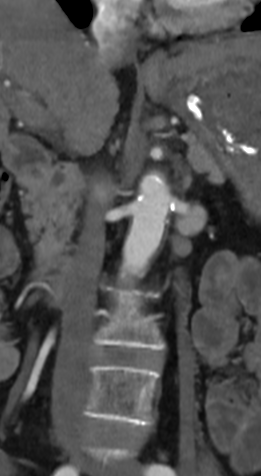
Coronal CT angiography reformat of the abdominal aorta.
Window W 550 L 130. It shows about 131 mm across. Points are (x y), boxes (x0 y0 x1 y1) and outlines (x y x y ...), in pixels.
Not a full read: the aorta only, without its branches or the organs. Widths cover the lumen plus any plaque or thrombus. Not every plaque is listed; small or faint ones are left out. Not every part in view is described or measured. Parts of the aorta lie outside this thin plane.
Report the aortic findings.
Abdominal aorta outline (151 171 166 179 168 191 177 201 186 203 187 209 180 209 170 216 169 234 164 248 157 253 158 259 150 262 133 284 122 284 126 271 123 269 124 244 131 219 126 207 134 201 143 176): not aneurysmal, dissected or narrowed, up to about 20 mm wide on this picture. Lumen: outline (154 171 161 174 169 195 185 203 187 208 175 212 175 203 170 203 158 245 136 274 129 272 124 266 126 261 124 244 130 234 134 219 131 214 127 214 126 207 135 199 140 198 142 178), near 240 HU. Non-calcified wall material: (130 278); (162 244). Calcified plaque: (139 198); (172 207).